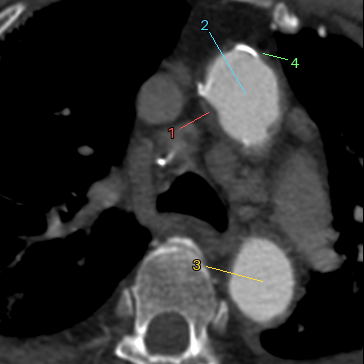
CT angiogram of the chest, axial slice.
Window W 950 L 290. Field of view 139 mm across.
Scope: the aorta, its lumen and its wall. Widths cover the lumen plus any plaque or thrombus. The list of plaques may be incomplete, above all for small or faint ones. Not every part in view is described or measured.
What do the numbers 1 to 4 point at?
1. Non-calcified plaque or thrombus in the ascending aorta.
2. Contrast-filled lumen of the ascending aorta.
3. Contrast-filled lumen of the descending aorta.
4. Wall calcification in the ascending aorta.
No aneurysm, dissection or stenosis here. Atherosclerosis, with calcified and non-calcified wall material.